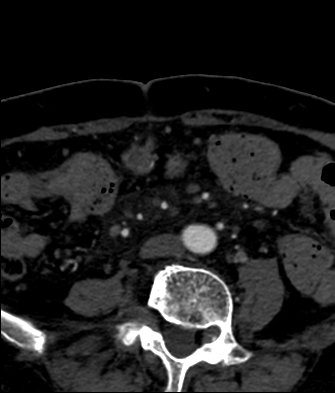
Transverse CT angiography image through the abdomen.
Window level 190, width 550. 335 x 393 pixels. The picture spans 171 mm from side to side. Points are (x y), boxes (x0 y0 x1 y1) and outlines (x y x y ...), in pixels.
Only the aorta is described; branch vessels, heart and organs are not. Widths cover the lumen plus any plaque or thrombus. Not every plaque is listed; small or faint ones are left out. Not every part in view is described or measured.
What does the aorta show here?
Abdominal aorta outline (189 227 210 229 214 235 213 246 208 251 193 251 183 240 183 234): no aneurysm, dissection or stenosis, about 13 mm wide, cut at a slant.